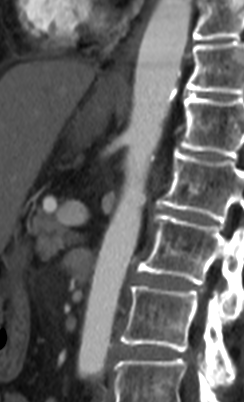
Sagittal CT angiography reformat of the abdominal aorta.
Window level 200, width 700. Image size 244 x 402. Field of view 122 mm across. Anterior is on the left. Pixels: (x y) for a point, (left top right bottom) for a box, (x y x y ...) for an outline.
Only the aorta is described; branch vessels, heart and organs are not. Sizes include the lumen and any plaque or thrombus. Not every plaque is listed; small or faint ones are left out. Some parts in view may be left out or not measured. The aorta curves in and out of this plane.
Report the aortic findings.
Aorta from the descending thoracic part to the abdominal part outline (160 0 190 0 187 40 179 62 176 93 160 127 152 152 155 157 145 173 139 227 117 295 109 346 98 353 85 353 81 350 82 332 93 276 105 234 126 183 129 146 122 140 131 122 138 53): not aneurysmal, dissected or narrowed, up to about 22 mm wide on this picture. Wall calcification: (173 93).